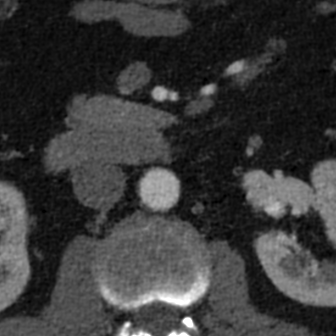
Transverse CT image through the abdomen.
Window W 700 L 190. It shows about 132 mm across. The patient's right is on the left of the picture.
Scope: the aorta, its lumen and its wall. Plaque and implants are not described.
In view: abdominal aorta.
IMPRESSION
Contrast-enhanced, arterial phase. Attenuation in the aorta is near 290 HU. Normal aorta.